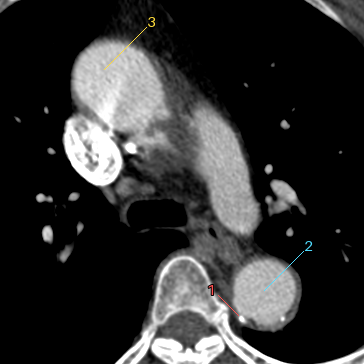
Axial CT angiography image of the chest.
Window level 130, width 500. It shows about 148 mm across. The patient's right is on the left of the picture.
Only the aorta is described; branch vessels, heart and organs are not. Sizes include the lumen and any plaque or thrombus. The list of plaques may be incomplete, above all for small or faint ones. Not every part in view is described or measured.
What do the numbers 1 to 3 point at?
1. Calcified plaque in the descending thoracic aorta.
2. Lumen of the descending thoracic aorta.
3. Lumen of the ascending aorta.
No aneurysm, dissection or stenosis here. Atherosclerosis, with calcified plaque and non-calcified plaque or thrombus.